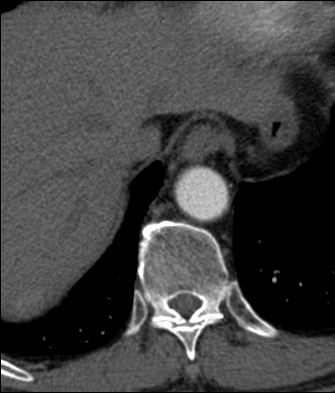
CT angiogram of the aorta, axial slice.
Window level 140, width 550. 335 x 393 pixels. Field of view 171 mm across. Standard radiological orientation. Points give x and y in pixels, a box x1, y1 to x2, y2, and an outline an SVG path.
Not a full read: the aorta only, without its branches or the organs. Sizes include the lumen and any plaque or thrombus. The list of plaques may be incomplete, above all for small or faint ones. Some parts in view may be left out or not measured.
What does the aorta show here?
Aorta x1=176 y1=166 x2=231 y2=220: no aneurysm, dissection or stenosis, diameter about 28 mm. Lumen: (x=202, y=194), about 260 HU. Non-calcified wall material: (x=228, y=204), along the left wall, about 70 HU.